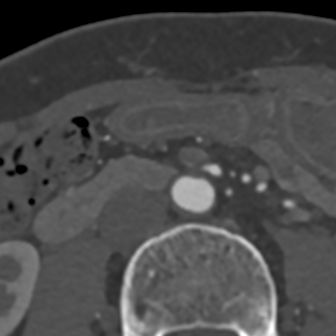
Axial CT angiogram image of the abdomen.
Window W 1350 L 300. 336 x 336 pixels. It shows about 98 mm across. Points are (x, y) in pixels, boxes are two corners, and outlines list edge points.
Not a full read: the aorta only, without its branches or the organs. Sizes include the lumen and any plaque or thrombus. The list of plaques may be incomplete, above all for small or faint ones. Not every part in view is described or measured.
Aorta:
Abdominal aorta outline (181, 179) (202, 179) (211, 188) (211, 203) (206, 208) (181, 206) (173, 198) (173, 187): single lumen, without aneurysm or stenosis, short axis about 9 mm (oblique cut). Contrast-filled lumen: near 560 HU.
Conclusion:
No aneurysm, dissection or stenosis here.